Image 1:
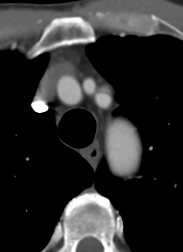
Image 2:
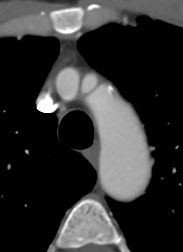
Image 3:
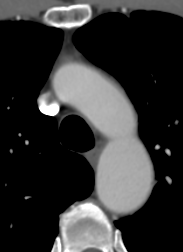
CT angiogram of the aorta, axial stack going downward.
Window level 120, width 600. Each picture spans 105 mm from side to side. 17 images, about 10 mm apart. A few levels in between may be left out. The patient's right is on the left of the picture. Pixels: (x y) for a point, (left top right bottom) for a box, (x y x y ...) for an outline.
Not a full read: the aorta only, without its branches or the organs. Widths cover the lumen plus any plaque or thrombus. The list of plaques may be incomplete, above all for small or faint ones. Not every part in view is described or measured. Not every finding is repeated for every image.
Image 1. Aortic arch (108 122 135 168): no aneurysm, dissection or stenosis, cut off-center by this plane.
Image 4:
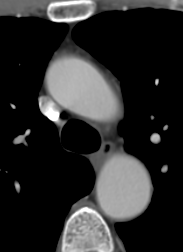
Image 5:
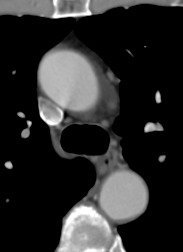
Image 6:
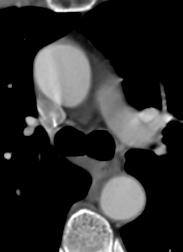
Image 4. Ascending aorta (48 59 116 119): single lumen, without aneurysm or stenosis, about 28 mm wide, cut at a slant. Descending aorta (97 157 148 216): mildly dilated, diameter about 32 mm.
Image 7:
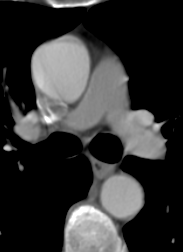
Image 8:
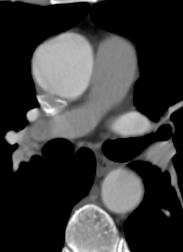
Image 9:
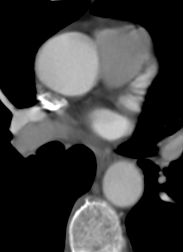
Image 7. Ascending aorta (33 39 88 99): single lumen, without aneurysm or stenosis, diameter about 33 mm. Descending aorta (102 177 140 216): no aneurysm, dissection or stenosis, measuring 24 by 22 mm.
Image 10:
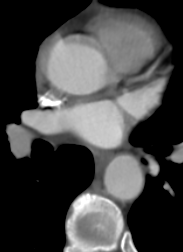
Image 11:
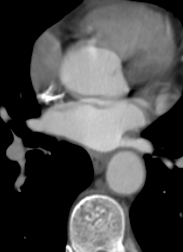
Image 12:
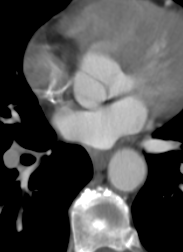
Image 12. Descending aorta (110 151 143 189): no aneurysm, dissection or stenosis, measuring 23 by 19 mm.
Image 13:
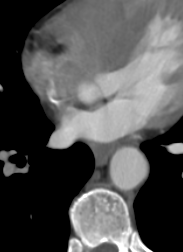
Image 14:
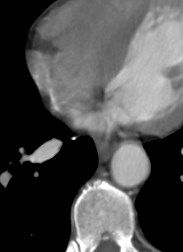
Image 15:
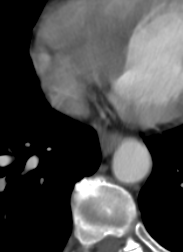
Image 13. Descending aorta (111 148 144 188): not aneurysmal, dissected or narrowed, measuring 24 by 20 mm.
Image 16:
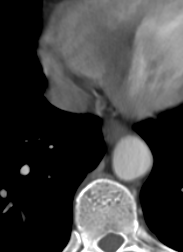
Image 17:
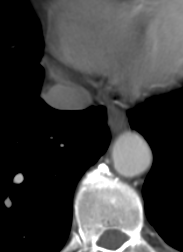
Image 16. Descending aorta (114 138 149 178): single lumen, without aneurysm or stenosis, measuring 24 by 20 mm.
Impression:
Mild dilatation of the descending aorta, seen on image 4. Borderline calibre of the ascending aorta, seen from images 8 to 9. No dissection or stenosis on these images.